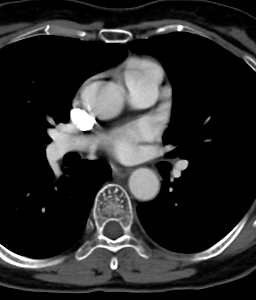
CT angiogram of the chest, axial slice.
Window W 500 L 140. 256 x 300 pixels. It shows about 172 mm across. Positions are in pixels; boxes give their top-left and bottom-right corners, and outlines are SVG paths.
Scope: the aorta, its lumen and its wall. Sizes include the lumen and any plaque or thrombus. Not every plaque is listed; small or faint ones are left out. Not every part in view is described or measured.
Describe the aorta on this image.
[{"segment": "proximal ascending aorta", "location": "x1=81 y1=81 x2=124 y2=117", "finding": "no aneurysm, dissection or stenosis", "size": "30 x 25 mm", "lumen": "about 240 HU"},
{"segment": "descending aorta", "location": "x1=130 y1=169 x2=157 y2=198", "finding": "no aneurysm, dissection or stenosis", "size": "diameter about 20 mm", "lumen": "near 240 HU"}]